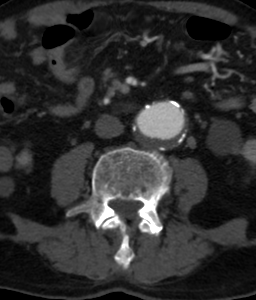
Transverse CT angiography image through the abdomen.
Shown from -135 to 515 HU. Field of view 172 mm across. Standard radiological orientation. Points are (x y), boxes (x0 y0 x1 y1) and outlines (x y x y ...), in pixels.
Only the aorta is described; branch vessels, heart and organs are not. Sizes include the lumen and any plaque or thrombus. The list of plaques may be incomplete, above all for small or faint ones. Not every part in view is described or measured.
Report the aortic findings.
Abdominal aorta (133 101 187 148): aneurysm, measuring 38 by 32 mm. Patent lumen: (163 121), near 300 HU. Non-calcified wall material: outline (184 114 187 120 187 126 182 130 177 141 178 143 171 143 168 148 148 147 140 143 134 135 133 124 136 119 139 129 144 134 162 139 170 138 177 134 182 128), along the posterior wall. Calcified plaque: (147 107), on the right anterior side; (174 103), on the left anterior side.